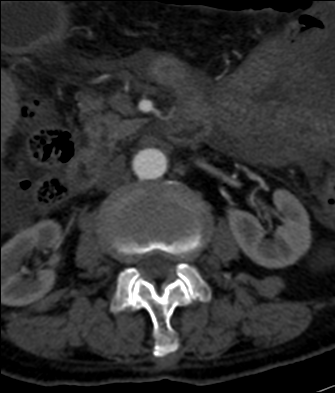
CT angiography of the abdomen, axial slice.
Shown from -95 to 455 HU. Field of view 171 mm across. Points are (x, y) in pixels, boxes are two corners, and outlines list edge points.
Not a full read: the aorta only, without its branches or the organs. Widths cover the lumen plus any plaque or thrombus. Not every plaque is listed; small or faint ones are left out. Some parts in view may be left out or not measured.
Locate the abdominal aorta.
(134, 149)-(165, 178).
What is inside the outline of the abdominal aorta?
Patent lumen: about 260 HU.
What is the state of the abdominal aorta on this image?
Not aneurysmal, dissected or narrowed.
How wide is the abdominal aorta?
About 16 mm across.